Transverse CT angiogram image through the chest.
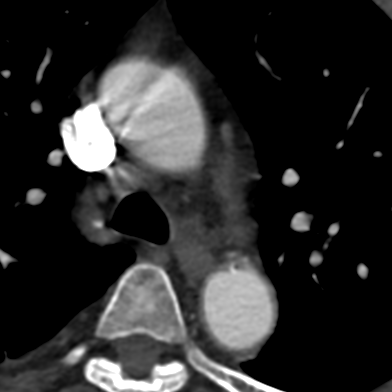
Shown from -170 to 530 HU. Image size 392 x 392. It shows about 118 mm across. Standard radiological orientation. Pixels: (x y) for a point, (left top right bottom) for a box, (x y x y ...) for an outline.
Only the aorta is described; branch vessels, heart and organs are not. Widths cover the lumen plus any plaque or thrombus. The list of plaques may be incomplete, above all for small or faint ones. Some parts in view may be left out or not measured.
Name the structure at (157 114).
Patent lumen of the ascending aorta.
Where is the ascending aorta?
Outline (126 62 172 69 188 85 201 118 201 148 190 163 159 166 149 161 107 121 103 83 112 69).
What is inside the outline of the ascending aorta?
Patent lumen: near 300 HU.
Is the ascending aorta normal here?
Not aneurysmal, dissected or narrowed.
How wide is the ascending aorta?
Short axis about 25 mm (oblique cut).
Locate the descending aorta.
Outline (227 269 250 269 268 289 270 325 256 341 243 348 223 343 205 316 207 282).
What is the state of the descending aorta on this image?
Not aneurysmal, dissected or narrowed.
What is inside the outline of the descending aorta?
Patent lumen: about 330 HU.
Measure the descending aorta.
Short axis about 20 mm (oblique cut).